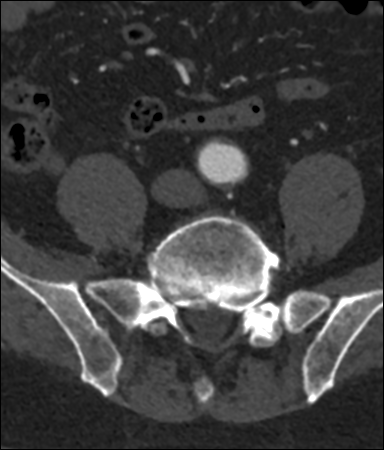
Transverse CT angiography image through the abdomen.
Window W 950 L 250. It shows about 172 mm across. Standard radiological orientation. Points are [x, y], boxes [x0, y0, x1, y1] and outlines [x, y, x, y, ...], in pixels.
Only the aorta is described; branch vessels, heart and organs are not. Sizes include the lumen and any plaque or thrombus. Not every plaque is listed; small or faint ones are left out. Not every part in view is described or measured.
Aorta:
Abdominal aorta outline [214, 137, 230, 141, 245, 158, 246, 172, 243, 178, 232, 186, 214, 186, 208, 183, 200, 169, 197, 151, 202, 143]: no aneurysm, dissection or stenosis, measuring 24 by 20 mm. Patent lumen: [222, 162]. Non-calcified plaque or thrombus: [220, 140], on the anterior side, near 70 HU.
Conclusion:
No aneurysm, dissection or stenosis here. Atherosclerosis, with non-calcified plaque or thrombus.